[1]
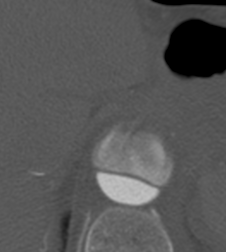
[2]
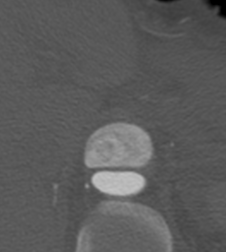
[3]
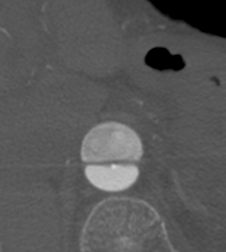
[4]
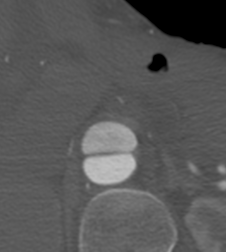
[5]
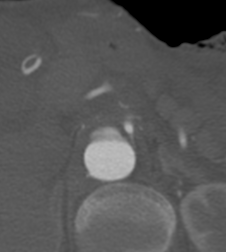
Consecutive axial CT angiography images running from head to feet.
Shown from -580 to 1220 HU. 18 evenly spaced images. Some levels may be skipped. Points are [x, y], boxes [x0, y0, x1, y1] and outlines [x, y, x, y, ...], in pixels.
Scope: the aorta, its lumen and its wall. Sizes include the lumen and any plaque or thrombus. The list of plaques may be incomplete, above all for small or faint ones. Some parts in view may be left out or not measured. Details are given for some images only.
Image 2. Aorta outline [117, 122, 133, 123, 147, 132, 152, 148, 150, 158, 142, 168, 144, 187, 138, 193, 123, 198, 104, 193, 93, 186, 91, 170, 85, 164, 86, 143, 90, 135, 105, 125]: dissection, with two lumens. True lumen: [125, 183], along the posterior wall. False lumen: [121, 145], on the anterior side, near 390 HU.
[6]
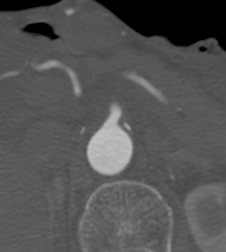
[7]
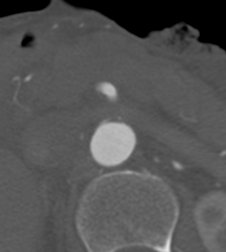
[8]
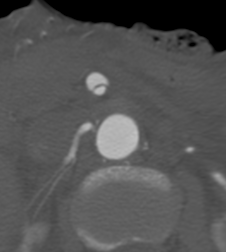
Image 6. Aorta outline [109, 115, 118, 115, 119, 123, 126, 122, 132, 128, 132, 156, 118, 174, 111, 175, 95, 170, 86, 156, 88, 141]: no aneurysm, dissection or stenosis.
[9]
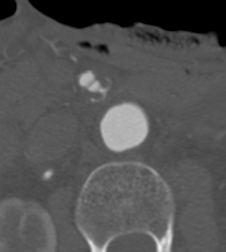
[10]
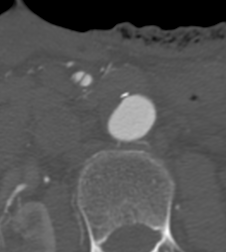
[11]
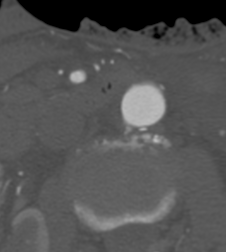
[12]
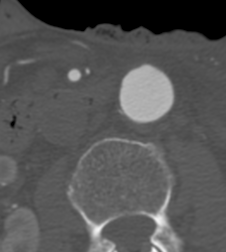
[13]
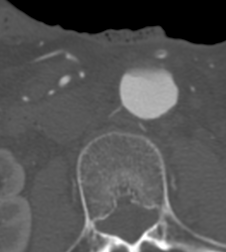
Image 10. Abdominal aorta outline [126, 91, 148, 99, 156, 112, 150, 128, 134, 140, 120, 140, 109, 131, 110, 115, 122, 102, 122, 93]: not aneurysmal, dissected or narrowed. Calcified plaque: [125, 94], on the anterior side.
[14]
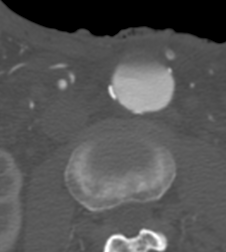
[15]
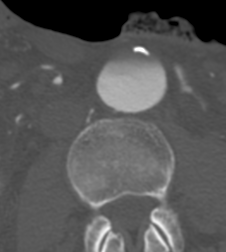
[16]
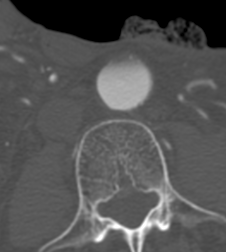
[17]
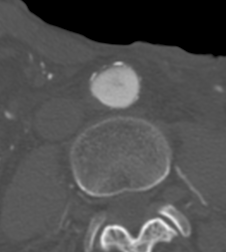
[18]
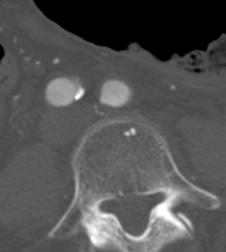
Image 17. Abdominal aorta outline [112, 62, 131, 65, 133, 72, 140, 79, 140, 100, 136, 104, 112, 107, 93, 95, 88, 81, 91, 73]: not aneurysmal, dissected or narrowed.
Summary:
Dissection of the aorta, seen from images 1 to 5, widest on image 1. Calcified and non-calcified wall material.